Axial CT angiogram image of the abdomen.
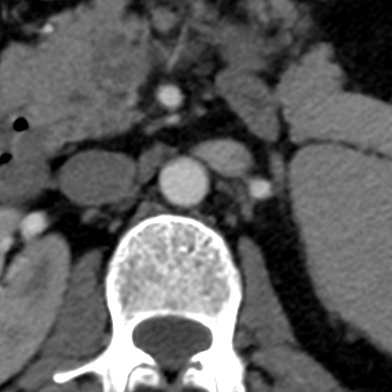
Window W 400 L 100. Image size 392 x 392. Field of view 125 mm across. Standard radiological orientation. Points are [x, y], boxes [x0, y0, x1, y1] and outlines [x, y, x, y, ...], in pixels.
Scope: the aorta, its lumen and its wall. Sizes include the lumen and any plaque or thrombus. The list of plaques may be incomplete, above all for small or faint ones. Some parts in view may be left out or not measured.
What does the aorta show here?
Abdominal aorta outline [179, 162, 192, 162, 205, 177, 203, 192, 196, 201, 177, 203, 164, 192, 162, 173]: not aneurysmal, dissected or narrowed, about 14 mm across.